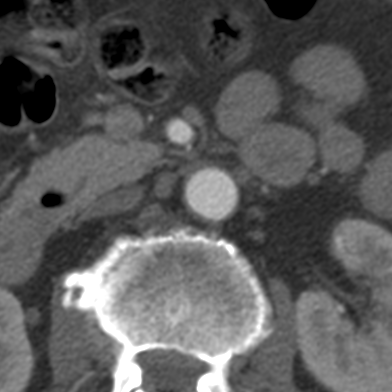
Transverse CT angiography image through the abdomen.
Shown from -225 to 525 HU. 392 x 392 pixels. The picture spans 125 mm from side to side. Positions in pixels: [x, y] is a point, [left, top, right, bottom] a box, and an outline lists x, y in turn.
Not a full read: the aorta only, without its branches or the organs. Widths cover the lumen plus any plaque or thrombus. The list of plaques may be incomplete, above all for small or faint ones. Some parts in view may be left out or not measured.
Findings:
Abdominal aorta outline [206, 164, 225, 168, 238, 187, 234, 207, 215, 220, 196, 216, 183, 197, 187, 177]: no aneurysm, dissection or stenosis, about 18 mm across. Contrast-filled lumen: [211, 193].
IMPRESSION
No aneurysm, dissection or stenosis here.